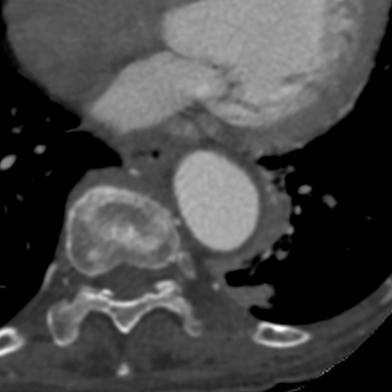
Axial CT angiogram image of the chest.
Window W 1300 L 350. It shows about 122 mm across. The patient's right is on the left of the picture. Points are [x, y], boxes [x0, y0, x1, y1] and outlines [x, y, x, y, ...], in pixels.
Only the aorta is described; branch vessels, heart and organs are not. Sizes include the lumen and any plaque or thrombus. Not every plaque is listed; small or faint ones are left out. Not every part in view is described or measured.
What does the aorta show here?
[{"segment": "descending aorta", "location": "[175, 152, 257, 248]", "finding": "no aneurysm, dissection or stenosis", "size": "about 24 mm wide, cut at a slant"}]